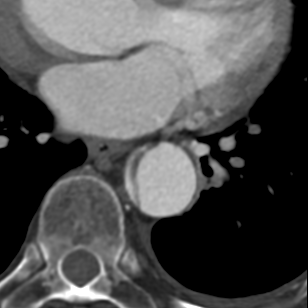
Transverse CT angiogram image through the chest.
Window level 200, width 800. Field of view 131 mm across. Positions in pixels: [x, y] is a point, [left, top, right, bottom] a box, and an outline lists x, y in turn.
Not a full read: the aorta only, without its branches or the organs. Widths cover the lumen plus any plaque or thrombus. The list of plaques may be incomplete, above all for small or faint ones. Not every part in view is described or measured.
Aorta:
Descending thoracic aorta [125, 142, 195, 215]: dissection, measuring 31 by 30 mm. True lumen: [132, 187], along the right wall. False lumen: [168, 180], about 370 HU.
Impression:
Dissection of the descending thoracic aorta.